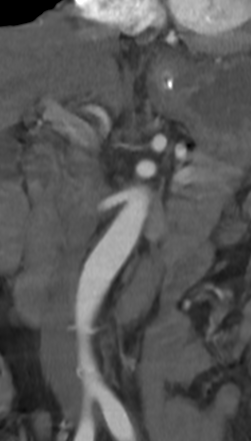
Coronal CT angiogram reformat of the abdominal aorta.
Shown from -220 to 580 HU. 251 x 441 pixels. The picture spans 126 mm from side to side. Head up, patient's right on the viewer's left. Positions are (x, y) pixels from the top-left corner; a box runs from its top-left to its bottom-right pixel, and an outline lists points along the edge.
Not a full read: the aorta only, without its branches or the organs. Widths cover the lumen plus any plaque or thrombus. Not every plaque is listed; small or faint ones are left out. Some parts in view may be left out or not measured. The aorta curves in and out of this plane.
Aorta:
Abdominal aorta outline (136, 187) (143, 187) (147, 197) (137, 237) (95, 305) (89, 320) (89, 333) (80, 334) (77, 328) (77, 294) (81, 275) (92, 252) (128, 204) (127, 198) (130, 190): not aneurysmal, dissected or narrowed, up to about 15 mm wide on this picture.
Abdominal aorta outline (81, 353) (87, 353) (94, 375) (110, 395) (103, 398) (89, 396) (85, 384) (85, 372) (81, 369): not aneurysmal, dissected or narrowed, only partly in this plane.
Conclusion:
No aneurysm, dissection or stenosis here.